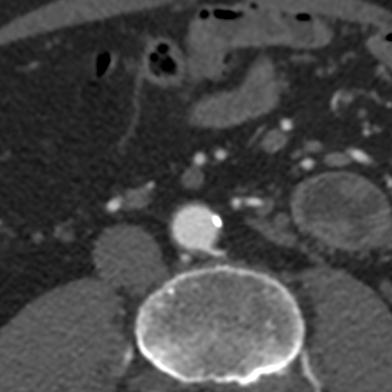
CT angiography of the abdomen, axial slice.
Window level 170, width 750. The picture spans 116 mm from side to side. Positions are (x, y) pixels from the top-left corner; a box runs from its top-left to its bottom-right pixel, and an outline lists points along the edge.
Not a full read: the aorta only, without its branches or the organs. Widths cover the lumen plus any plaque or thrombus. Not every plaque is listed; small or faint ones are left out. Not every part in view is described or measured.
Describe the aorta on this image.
[{"segment": "abdominal aorta", "location": "(175, 207)-(221, 246)", "finding": "single lumen, without aneurysm or stenosis", "size": "measuring 14 by 12 mm", "wall calcification": "(217, 221), on the left side"}]